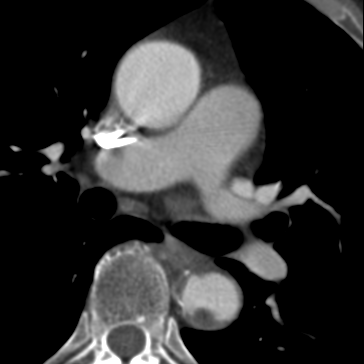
CT angiogram of the chest, axial slice.
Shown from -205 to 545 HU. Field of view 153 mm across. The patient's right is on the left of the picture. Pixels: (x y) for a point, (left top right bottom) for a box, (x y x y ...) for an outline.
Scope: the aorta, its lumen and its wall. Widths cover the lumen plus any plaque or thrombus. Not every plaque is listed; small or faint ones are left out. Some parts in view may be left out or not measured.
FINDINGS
Ascending aorta (114 40 199 129): borderline in width, below aneurysm size; no dissection or stenosis, 39 x 36 mm.
Descending aorta (176 268 239 327): no aneurysm, dissection or stenosis, about 26 mm across. Contrast-filled lumen: outline (206 273 221 274 236 286 239 306 231 319 218 321 205 308 199 308 192 313 189 310 191 304 181 297 187 276), about 310 HU. Non-calcified wall material: outline (183 276 186 276 186 280 178 299 176 287), on the right side; (198 271), on the anterior side; outline (199 309 209 311 213 319 221 324 217 327 200 327 193 315), on the posterior side.
Summary:
Borderline calibre of the ascending aorta. Atherosclerosis, with non-calcified plaque or thrombus.